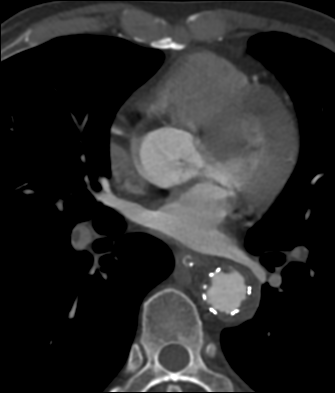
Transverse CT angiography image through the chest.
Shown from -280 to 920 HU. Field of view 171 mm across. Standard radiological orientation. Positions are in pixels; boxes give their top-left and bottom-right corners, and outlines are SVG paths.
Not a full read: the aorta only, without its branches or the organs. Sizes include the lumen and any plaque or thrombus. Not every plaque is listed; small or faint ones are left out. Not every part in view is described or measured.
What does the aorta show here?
Descending thoracic aorta: x1=203 y1=265 x2=258 y2=323
- finding: dissection, with two lumens
- size: measuring 31 by 29 mm
- true lumen: outline M232 268L244 278L246 297L239 307H232L228 313L220 312L208 299L203 285L209 286L216 273L228 272Z, about 470 HU
- false lumen: (x=208, y=281), on the right anterior side; (x=225, y=268), on the anterior side; outline M234 265L244 267L256 279L258 302L254 311L246 319L237 323H225L215 319L212 315L218 311L232 316L238 312L241 303L252 293L250 286L245 283L249 277L245 273L242 275L233 267Z, along the left posterior wall
A stent is in place; its struts show as bright spots around the lumen.